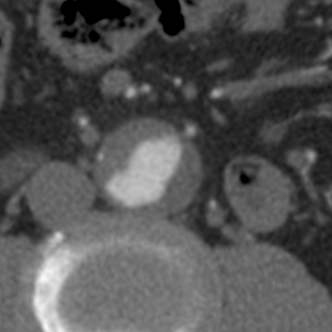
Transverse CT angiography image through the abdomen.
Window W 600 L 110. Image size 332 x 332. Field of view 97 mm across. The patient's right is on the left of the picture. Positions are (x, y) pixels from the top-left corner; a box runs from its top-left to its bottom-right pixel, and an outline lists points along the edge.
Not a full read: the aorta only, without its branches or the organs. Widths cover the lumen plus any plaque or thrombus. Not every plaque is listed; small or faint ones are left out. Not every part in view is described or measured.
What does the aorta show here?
Abdominal aorta: outline (135, 118) (163, 118) (177, 125) (198, 153) (198, 186) (191, 200) (163, 221) (135, 221) (122, 214) (98, 184) (98, 153) (121, 125)
- finding: aneurysm
- size: measuring 30 by 29 mm
- contrast-filled lumen: (148, 171)
- non-calcified wall material: (105, 173), on the right side; (180, 185)